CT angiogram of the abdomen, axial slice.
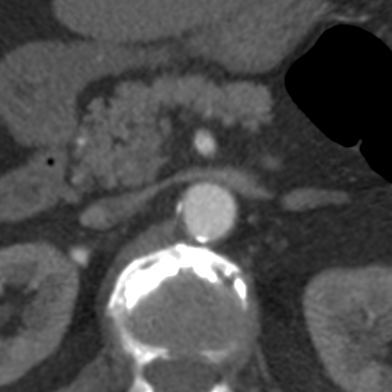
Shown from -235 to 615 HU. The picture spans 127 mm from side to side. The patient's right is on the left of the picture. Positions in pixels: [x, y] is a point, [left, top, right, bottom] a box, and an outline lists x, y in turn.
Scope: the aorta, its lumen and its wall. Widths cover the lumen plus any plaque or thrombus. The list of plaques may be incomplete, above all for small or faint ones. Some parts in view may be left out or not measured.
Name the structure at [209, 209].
Lumen of the abdominal aorta.
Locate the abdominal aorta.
Outline [195, 186, 221, 188, 235, 205, 231, 224, 210, 241, 198, 241, 176, 217, 176, 207].
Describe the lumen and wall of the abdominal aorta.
Lumen: about 350 HU. Calcified plaque: [201, 239], on the posterior side.
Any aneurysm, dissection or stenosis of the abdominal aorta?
Not aneurysmal, dissected or narrowed.
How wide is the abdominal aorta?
Measuring 19 by 17 mm.